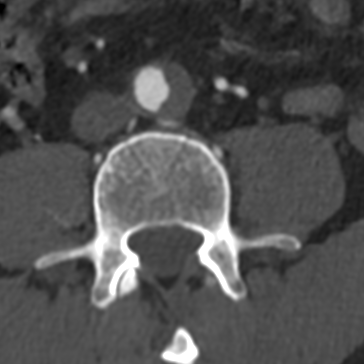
CT angiogram of the abdomen, axial slice.
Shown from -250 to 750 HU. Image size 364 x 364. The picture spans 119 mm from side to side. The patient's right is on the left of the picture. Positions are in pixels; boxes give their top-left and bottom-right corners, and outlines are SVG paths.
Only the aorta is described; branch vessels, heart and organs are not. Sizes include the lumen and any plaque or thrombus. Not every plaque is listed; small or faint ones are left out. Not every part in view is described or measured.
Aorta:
Abdominal aorta outline M156 62L174 64L185 73L191 85L189 104L171 118L151 116L141 108L135 96L137 75Z: dissection, 19 x 18 mm. True lumen: outline M148 66L158 68L169 87L154 110L143 108L135 96V79Z, on the right side, near 490 HU. False lumen: outline M158 62L180 68L191 85L189 104L171 118L153 115L170 91L164 73L157 67Z, on the left side, near 60 HU.
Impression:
Dissection of the abdominal aorta.